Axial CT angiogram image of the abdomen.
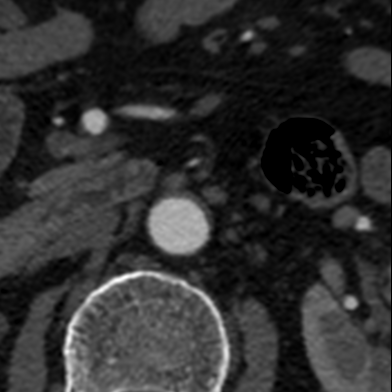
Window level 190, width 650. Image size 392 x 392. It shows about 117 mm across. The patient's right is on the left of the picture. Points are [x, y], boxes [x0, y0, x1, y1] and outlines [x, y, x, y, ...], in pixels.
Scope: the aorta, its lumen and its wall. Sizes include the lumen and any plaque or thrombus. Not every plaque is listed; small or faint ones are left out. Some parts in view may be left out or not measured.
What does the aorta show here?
Abdominal aorta outline [163, 200, 187, 200, 203, 214, 205, 239, 196, 248, 168, 250, 154, 239, 152, 211]: not aneurysmal, dissected or narrowed, 17 x 15 mm.